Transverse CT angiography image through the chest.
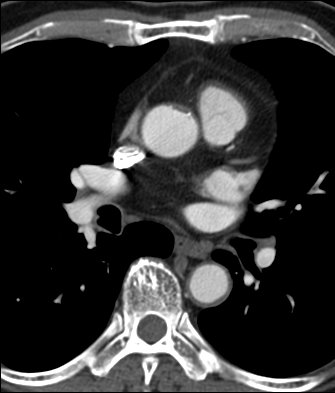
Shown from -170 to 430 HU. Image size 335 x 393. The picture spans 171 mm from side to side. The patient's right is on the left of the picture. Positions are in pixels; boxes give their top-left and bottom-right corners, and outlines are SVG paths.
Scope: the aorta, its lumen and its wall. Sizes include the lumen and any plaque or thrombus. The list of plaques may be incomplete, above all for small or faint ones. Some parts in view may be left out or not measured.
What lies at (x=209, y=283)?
Contrast-filled lumen of the descending thoracic aorta.
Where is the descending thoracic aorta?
x1=190 y1=266 x2=226 y2=302.
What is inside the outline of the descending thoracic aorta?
Contrast-filled lumen: about 280 HU.
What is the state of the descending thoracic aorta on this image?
No aneurysm, dissection or stenosis.
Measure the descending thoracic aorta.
About 19 mm across.